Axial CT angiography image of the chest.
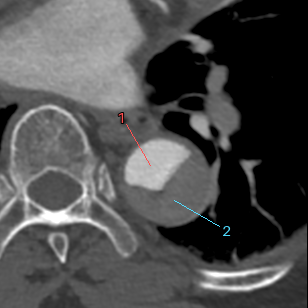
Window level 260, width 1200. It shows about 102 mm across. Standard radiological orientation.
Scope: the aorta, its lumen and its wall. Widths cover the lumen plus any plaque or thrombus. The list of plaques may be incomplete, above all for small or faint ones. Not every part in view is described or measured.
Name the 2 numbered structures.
1. True lumen of the descending aorta.
2. False lumen of the descending aorta.
Dissection of the descending aorta.